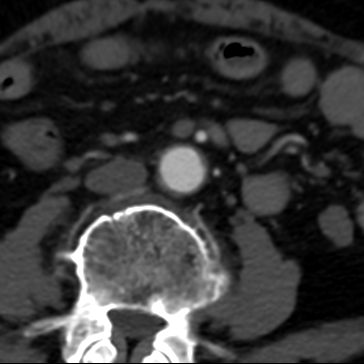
Transverse CT angiogram image through the abdomen.
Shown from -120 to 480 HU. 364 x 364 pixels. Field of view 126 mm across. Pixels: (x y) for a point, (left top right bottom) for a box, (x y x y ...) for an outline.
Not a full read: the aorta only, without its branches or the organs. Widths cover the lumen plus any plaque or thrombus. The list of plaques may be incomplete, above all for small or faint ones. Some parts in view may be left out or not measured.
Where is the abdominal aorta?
(158 149 209 193).
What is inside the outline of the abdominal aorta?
Patent lumen: outline (174 149 192 149 203 168 200 182 187 191 172 189 160 169 164 157).
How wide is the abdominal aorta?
Measuring 19 by 15 mm.
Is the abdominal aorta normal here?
Not aneurysmal, dissected or narrowed.